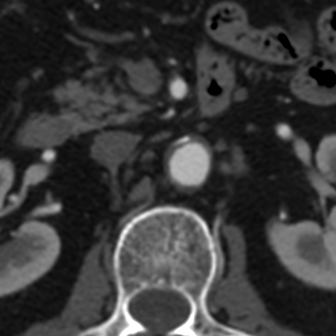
Transverse CT angiography image through the abdomen.
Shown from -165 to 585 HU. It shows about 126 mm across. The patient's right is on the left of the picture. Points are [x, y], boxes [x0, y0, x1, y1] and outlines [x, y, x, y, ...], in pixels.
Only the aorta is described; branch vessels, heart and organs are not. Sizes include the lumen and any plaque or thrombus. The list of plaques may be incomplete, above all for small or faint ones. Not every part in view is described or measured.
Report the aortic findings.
Abdominal aorta [165, 136, 209, 185]: single lumen, without aneurysm or stenosis, measuring 20 by 17 mm. Lumen: [190, 164]. Non-calcified plaque or thrombus: outline [174, 142, 181, 148, 169, 161, 171, 174, 168, 175, 165, 158], on the right side; [198, 141], on the left anterior side.